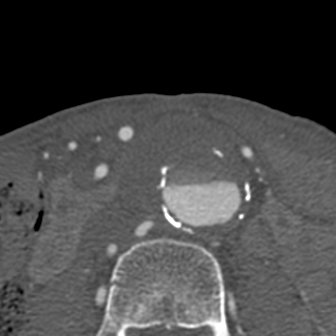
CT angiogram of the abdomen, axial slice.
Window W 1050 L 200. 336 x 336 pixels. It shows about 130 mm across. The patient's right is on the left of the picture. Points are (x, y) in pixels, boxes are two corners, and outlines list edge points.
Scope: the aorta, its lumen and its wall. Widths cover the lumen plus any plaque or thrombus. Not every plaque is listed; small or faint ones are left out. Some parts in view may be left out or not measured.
FINDINGS
Abdominal aorta outline (172, 118) (201, 118) (219, 126) (232, 139) (246, 165) (251, 198) (244, 208) (244, 215) (220, 231) (202, 235) (179, 231) (153, 214) (136, 193) (132, 182) (132, 158) (136, 147) (154, 126): aneurysmal dilatation, 49 x 42 mm. Patent lumen: outline (212, 182) (232, 182) (239, 191) (237, 209) (222, 223) (200, 224) (196, 227) (183, 224) (163, 202) (163, 188) (166, 185), on the posterior side. Non-calcified wall material: (182, 142), along the anterior wall; (207, 229), on the left posterior side; (243, 205), on the left posterior side. Wall calcification: (163, 183), along the right wall; (170, 219), on the posterior side; (218, 152), along the left anterior wall; (241, 216), along the left posterior wall; (247, 197), on the left side.
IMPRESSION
Aneurysm of the abdominal aorta. Calcified and non-calcified wall material.